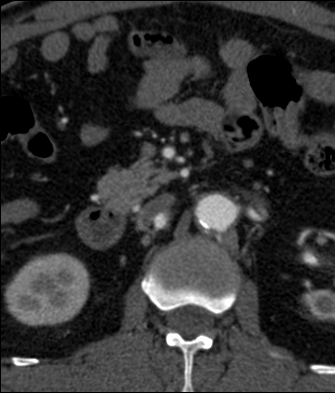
Transverse CT angiogram image through the aorta.
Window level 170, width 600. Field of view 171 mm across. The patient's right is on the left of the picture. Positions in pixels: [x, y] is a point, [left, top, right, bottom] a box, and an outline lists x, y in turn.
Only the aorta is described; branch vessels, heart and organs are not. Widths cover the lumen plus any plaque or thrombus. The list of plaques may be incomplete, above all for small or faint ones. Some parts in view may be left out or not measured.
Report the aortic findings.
Aorta outline [209, 191, 221, 191, 227, 194, 236, 206, 236, 219, 233, 225, 227, 231, 215, 235, 207, 235, 194, 219, 195, 197]: single lumen, without aneurysm or stenosis, about 23 mm across. Lumen: outline [210, 195, 220, 195, 236, 207, 235, 216, 222, 231, 212, 228, 206, 218, 197, 214, 199, 202]. Calcified plaque: [205, 225], along the right posterior wall.